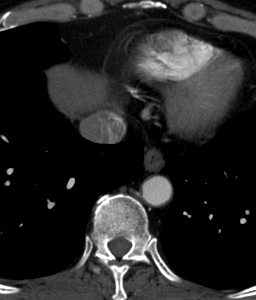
CT angiography of the chest, axial slice.
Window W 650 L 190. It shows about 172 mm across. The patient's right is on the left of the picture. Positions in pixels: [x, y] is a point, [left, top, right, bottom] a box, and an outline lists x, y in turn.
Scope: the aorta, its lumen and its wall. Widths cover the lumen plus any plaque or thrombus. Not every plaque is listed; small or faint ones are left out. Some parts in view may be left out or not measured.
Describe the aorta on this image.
Descending thoracic aorta: [143, 177, 170, 204]
- finding: no aneurysm, dissection or stenosis
- size: about 19 mm across